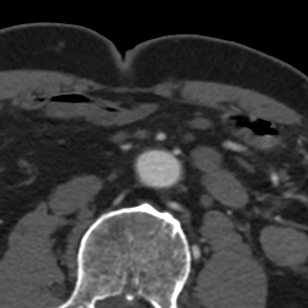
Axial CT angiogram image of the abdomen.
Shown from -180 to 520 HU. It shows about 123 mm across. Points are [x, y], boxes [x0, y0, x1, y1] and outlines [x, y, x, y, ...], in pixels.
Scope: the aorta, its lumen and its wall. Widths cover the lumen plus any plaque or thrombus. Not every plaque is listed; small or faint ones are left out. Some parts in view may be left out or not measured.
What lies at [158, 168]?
Contrast-filled lumen of the abdominal aorta.
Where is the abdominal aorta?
[136, 150, 179, 186].
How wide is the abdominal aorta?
18 x 15 mm.
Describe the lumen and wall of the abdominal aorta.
Contrast-filled lumen: about 280 HU.
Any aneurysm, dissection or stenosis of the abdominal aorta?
No aneurysm, dissection or stenosis.